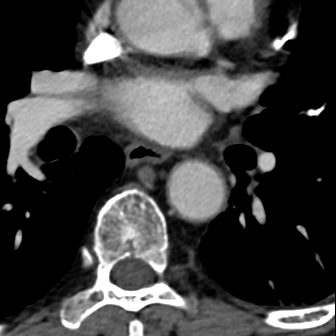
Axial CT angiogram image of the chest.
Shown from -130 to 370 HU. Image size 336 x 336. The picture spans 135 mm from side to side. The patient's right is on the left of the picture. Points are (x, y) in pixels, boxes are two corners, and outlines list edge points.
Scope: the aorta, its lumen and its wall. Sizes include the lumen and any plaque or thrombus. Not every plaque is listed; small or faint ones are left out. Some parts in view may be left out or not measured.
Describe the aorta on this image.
Descending thoracic aorta outline (195, 158) (210, 160) (222, 172) (230, 189) (230, 197) (222, 212) (209, 221) (193, 221) (184, 217) (171, 207) (164, 194) (166, 177) (171, 167) (179, 160): no aneurysm, dissection or stenosis, diameter about 26 mm. Lumen: outline (187, 163) (205, 165) (220, 180) (222, 198) (215, 210) (206, 216) (184, 214) (171, 197) (173, 175), near 200 HU. Non-calcified plaque or thrombus: outline (179, 160) (187, 162) (172, 175) (172, 202) (169, 203) (164, 194) (166, 177), on the right anterior side; (208, 163), on the anterior side; outline (221, 174) (228, 183) (230, 197) (217, 217) (202, 221) (201, 218) (216, 210) (223, 198) (223, 187) (218, 177), along the left posterior wall.